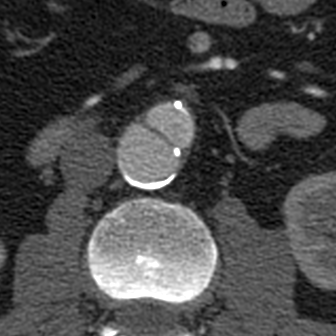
CT angiogram of the abdomen, axial slice.
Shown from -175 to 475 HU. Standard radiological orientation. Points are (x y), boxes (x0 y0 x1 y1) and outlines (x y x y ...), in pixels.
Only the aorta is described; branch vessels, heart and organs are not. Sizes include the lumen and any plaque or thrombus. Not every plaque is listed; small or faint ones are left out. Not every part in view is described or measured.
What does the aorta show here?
[{"segment": "abdominal aorta", "location": "(117 99 194 189)", "finding": "dissection, with two lumens", "true lumen": "outline (168 101 176 109 184 107 192 117 194 132 190 140 181 138 175 141 146 123 148 111), on the left anterior side", "false lumen": "(152 152), along the right posterior wall, near 180 HU", "calcified plaque": "(157 185), along the posterior wall; (177 151), along the left wall; (178 104), on the left anterior side"}]